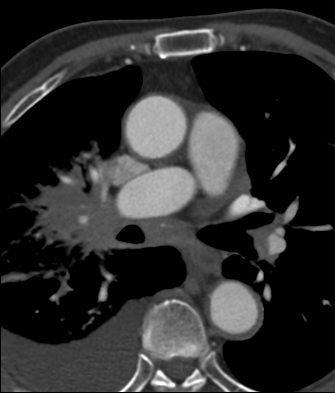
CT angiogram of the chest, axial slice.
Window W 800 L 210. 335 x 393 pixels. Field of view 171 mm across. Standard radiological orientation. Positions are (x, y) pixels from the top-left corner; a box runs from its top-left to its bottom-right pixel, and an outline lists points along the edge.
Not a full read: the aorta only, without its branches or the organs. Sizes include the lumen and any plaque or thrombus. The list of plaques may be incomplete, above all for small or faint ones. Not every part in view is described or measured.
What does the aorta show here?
Ascending aorta (127, 97)-(185, 156): no aneurysm, dissection or stenosis, measuring 32 by 30 mm.
Descending thoracic aorta (203, 280)-(262, 340): wider than usual, 32 x 30 mm. Lumen: outline (224, 283) (240, 284) (251, 295) (257, 312) (253, 324) (248, 329) (230, 332) (212, 320) (211, 297). Non-calcified wall material: (220, 331), nearly circumferential.